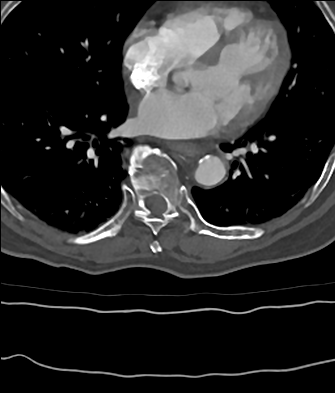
Transverse CT angiography image through the chest.
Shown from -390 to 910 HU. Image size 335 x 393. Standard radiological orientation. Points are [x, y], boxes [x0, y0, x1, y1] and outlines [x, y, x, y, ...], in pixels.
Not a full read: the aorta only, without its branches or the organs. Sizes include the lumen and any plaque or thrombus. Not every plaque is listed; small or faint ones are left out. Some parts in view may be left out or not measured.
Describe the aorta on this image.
[{"segment": "descending thoracic aorta", "location": "[197, 156, 224, 184]", "finding": "not aneurysmal, dissected or narrowed", "calcified plaque": "[207, 157], along the right anterior wall"}]